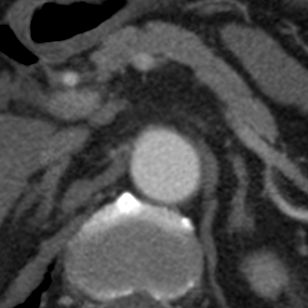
Transverse CT angiography image through the aorta.
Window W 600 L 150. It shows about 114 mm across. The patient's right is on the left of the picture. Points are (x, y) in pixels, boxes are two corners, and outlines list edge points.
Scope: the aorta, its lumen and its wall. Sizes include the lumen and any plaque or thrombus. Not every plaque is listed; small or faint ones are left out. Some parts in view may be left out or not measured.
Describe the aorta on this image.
Aorta (133, 131)-(199, 200): not aneurysmal, dissected or narrowed, 27 x 24 mm.